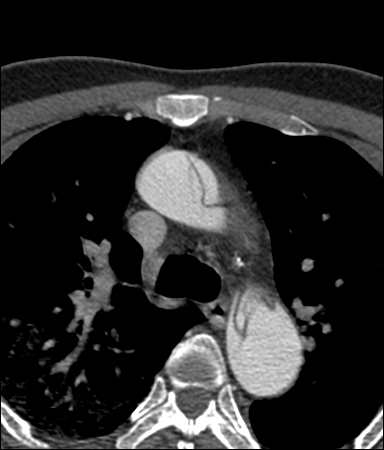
Transverse CT angiogram image through the chest.
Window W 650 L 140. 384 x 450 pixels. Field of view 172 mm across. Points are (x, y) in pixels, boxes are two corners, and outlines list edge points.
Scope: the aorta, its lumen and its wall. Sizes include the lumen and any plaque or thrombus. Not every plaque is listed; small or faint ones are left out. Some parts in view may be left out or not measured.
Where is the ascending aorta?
Outline (161, 150) (191, 153) (209, 167) (218, 186) (218, 204) (224, 212) (224, 225) (221, 228) (194, 227) (177, 221) (160, 213) (143, 199) (137, 188) (138, 176) (150, 159).
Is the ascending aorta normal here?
Dissection, with two lumens.
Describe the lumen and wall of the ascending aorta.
True lumen: (205, 176), along the left wall, near 300 HU. False lumen: (170, 185), near 300 HU.
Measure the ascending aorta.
About 30 mm wide, cut at a slant.
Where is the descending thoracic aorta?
Outline (246, 291) (252, 291) (267, 306) (279, 306) (290, 318) (300, 342) (300, 364) (296, 374) (287, 386) (270, 395) (255, 395) (245, 389) (237, 380) (228, 359) (227, 322) (231, 306) (233, 301).
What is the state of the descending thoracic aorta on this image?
Dissection, with two lumens.
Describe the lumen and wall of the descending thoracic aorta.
True lumen: (244, 310), on the right anterior side. False lumen: (267, 358), near 310 HU.
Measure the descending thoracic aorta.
Short axis about 33 mm (oblique cut).
The ascending aorta is involved: Stanford type A.